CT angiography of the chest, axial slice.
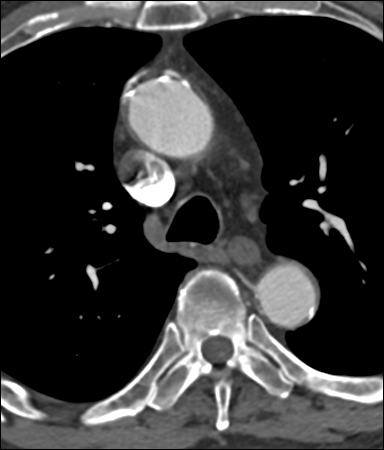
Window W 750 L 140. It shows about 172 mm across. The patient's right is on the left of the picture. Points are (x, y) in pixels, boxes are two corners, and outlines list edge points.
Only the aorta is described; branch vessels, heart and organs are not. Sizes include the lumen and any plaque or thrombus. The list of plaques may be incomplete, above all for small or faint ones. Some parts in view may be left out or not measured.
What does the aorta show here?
Ascending aorta (122, 71)-(210, 156): single lumen, without aneurysm or stenosis, about 32 mm wide, cut at a slant. Contrast-filled lumen: about 300 HU. Calcified plaque: (131, 93), along the right anterior wall; (163, 78), on the anterior side.
Descending aorta (257, 263)-(317, 324): not aneurysmal, dissected or narrowed, measuring 28 by 27 mm. Non-calcified plaque or thrombus: outline (297, 264) (304, 266) (314, 276) (317, 287) (311, 284), on the left anterior side, near 80 HU. Calcified plaque: (311, 311), along the left posterior wall.